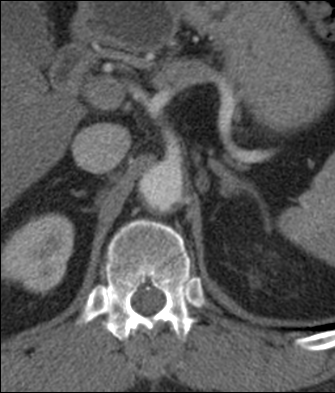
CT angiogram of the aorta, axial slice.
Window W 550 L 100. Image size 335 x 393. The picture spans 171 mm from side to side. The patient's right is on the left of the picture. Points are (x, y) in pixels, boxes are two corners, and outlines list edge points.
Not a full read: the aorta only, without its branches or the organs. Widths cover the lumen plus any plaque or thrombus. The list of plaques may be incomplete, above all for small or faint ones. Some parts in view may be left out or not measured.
Findings:
Aorta (139, 161)-(188, 213): mild dilatation, 27 x 25 mm. Contrast-filled lumen: (154, 187), about 190 HU. Non-calcified wall material: (173, 206), on the left posterior side; (185, 189), along the left wall.
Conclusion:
Mild dilatation of the aorta. Atherosclerosis, with non-calcified plaque or thrombus.